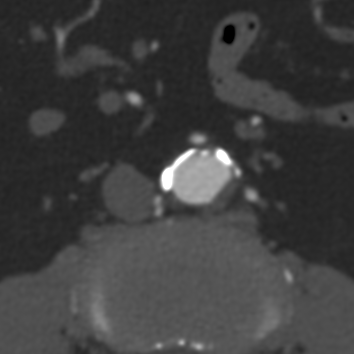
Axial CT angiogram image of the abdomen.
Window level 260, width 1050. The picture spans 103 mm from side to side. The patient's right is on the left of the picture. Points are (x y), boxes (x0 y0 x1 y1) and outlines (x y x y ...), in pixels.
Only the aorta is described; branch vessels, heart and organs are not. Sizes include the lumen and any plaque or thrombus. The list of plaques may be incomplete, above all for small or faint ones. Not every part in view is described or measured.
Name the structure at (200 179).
Contrast-filled lumen of the abdominal aorta.
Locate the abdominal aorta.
(160 147 238 210).
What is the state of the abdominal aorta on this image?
Single lumen, without aneurysm or stenosis.
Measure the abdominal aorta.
Short axis about 19 mm (oblique cut).
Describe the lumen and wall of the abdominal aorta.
Contrast-filled lumen: (200 179). Non-calcified plaque or thrombus: (225 195), along the left posterior wall, near 40 HU. Wall calcification: (166 175), on the right anterior side.